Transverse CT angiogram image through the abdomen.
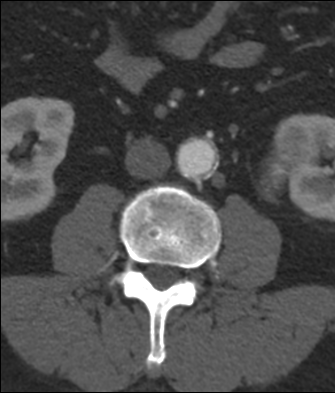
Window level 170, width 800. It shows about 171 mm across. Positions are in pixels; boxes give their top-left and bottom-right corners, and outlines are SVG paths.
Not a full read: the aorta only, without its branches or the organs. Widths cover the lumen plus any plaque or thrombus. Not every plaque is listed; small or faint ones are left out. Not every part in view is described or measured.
Aorta:
Abdominal aorta x1=173 y1=136 x2=219 y2=181: no aneurysm, dissection or stenosis, 25 x 24 mm. Contrast-filled lumen: (x=197, y=156), about 310 HU. Non-calcified plaque or thrombus: outline M189 136H193V140L183 144L177 153V163L180 168V171L177 172L173 167L174 151L177 144Z, along the right wall.
Impression:
No aneurysm, dissection or stenosis here. Atherosclerosis, with non-calcified plaque or thrombus.